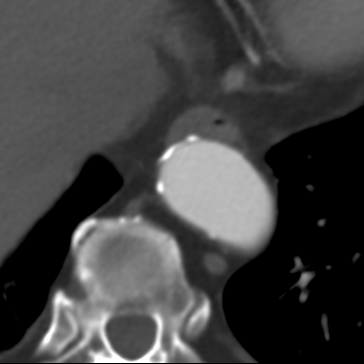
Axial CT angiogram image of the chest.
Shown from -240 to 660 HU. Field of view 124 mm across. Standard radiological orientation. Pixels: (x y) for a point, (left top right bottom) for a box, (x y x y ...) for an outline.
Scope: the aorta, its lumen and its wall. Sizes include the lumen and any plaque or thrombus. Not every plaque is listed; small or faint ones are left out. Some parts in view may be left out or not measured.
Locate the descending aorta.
(154 135 271 247).
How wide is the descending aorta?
Short axis about 30 mm (oblique cut).
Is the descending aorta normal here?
Not aneurysmal, dissected or narrowed.
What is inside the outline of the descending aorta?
Contrast-filled lumen: about 410 HU. Wall calcification: (167 155), on the right anterior side.